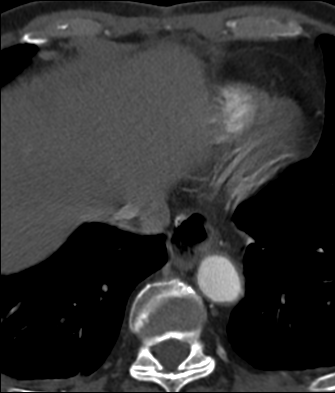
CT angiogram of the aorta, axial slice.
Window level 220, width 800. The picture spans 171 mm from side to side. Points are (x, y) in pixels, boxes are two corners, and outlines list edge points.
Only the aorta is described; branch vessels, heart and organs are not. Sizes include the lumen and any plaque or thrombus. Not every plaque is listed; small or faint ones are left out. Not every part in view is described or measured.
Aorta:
Aorta (198, 255)-(240, 302): single lumen, without aneurysm or stenosis, about 21 mm wide, cut at a slant.
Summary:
No aneurysm, dissection or stenosis here.